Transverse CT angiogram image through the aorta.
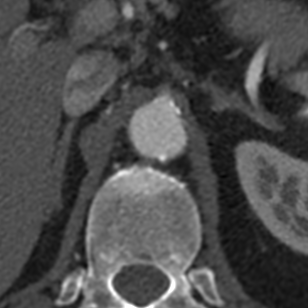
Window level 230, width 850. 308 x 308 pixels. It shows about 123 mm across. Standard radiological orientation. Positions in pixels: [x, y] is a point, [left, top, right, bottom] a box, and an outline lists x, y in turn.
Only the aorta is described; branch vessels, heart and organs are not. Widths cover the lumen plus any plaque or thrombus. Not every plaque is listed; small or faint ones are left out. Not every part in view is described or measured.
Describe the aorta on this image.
Aorta: [131, 103, 186, 161]
- finding: no aneurysm, dissection or stenosis
- size: diameter about 23 mm
- patent lumen: about 320 HU
- calcified plaque: [177, 111], on the left anterior side